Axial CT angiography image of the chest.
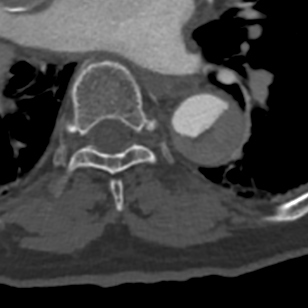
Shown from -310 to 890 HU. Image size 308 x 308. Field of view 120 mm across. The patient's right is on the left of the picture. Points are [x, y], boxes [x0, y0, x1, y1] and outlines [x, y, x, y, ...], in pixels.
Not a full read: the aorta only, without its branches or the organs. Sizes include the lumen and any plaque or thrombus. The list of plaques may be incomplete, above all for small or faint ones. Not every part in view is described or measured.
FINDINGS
Descending aorta [172, 94, 247, 162]: dissection, with two lumens, 30 x 26 mm. True lumen: outline [194, 94, 217, 95, 228, 103, 228, 108, 207, 129, 192, 138, 181, 136, 176, 131, 177, 128, 172, 126, 172, 115, 184, 99], along the right anterior wall, about 530 HU. False lumen: outline [230, 105, 247, 118, 247, 129, 243, 132, 243, 143, 237, 146, 237, 151, 228, 160, 205, 162, 188, 155, 177, 144, 176, 135, 194, 139, 207, 130], along the left posterior wall, near 120 HU.
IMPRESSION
Dissection of the descending aorta.